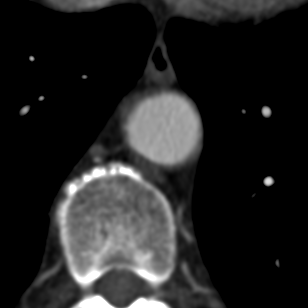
Transverse CT angiogram image through the chest.
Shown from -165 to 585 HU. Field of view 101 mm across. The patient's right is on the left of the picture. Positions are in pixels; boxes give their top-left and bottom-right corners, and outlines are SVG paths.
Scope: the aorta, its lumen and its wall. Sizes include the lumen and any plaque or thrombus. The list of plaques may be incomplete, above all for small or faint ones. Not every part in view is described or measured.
FINDINGS
Descending aorta outline M163 92L182 96L199 119V148L183 165L150 161L129 144L125 134L127 109L142 96Z: no aneurysm, dissection or stenosis, 26 x 23 mm.
Conclusion:
No aneurysm, dissection or stenosis here.